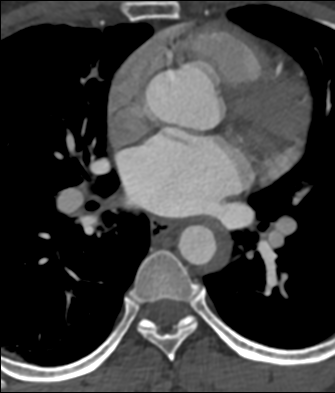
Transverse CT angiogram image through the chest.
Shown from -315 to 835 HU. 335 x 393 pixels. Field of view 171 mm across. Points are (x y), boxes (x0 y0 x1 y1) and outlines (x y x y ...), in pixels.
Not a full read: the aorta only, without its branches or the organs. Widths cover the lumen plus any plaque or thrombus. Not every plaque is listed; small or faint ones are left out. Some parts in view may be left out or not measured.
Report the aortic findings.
Descending thoracic aorta: (178 219 231 271)
- finding: non-enhancing wall thickening beside the lumen
- size: diameter about 28 mm
- patent lumen: outline (190 225 203 225 213 232 215 251 210 260 204 264 193 264 182 256 178 248 182 232), on the right side, taking 50% of the vessel's area, near 400 HU
- wall thickening: (223 246), on the left side